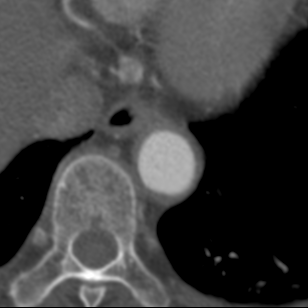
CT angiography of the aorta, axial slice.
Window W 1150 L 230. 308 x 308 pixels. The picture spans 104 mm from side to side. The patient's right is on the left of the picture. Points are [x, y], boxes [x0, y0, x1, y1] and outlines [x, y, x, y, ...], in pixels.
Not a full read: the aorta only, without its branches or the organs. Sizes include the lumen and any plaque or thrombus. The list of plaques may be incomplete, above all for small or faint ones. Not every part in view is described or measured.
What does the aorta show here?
[{"segment": "aorta", "location": "outline [160, 124, 182, 128, 198, 150, 196, 182, 182, 198, 172, 202, 150, 198, 134, 176, 136, 144, 150, 128]", "finding": "no aneurysm, dissection or stenosis", "size": "about 22 mm wide, cut at a slant", "lumen": "[166, 162], near 440 HU", "non-calcified plaque or thrombus": "outline [139, 181, 158, 193, 174, 195, 175, 200, 160, 202, 150, 198, 138, 186], along the posterior wall"}]